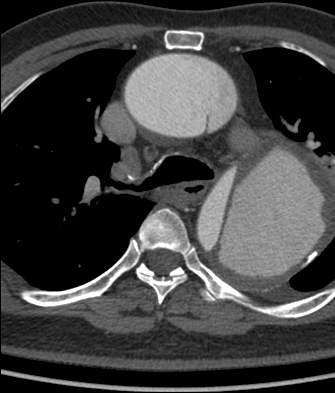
Transverse CT angiography image through the chest.
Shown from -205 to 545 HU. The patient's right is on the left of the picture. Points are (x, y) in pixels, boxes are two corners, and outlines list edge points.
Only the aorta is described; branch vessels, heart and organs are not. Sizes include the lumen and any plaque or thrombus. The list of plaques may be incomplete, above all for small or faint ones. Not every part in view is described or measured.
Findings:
Ascending aorta outline (165, 54) (202, 56) (218, 64) (231, 77) (237, 97) (236, 105) (231, 117) (221, 127) (209, 133) (205, 131) (194, 137) (171, 137) (147, 129) (130, 113) (124, 101) (124, 87) (128, 78) (141, 63) (155, 56): dissection. False lumen: outline (207, 59) (218, 64) (231, 77) (237, 97) (235, 109) (231, 117) (214, 131) (212, 129) (215, 123) (215, 85) (212, 80) (210, 67) (206, 61), along the left wall, about 250 HU.
Descending aorta outline (265, 147) (286, 147) (293, 149) (306, 156) (320, 170) (330, 191) (330, 222) (323, 240) (316, 249) (317, 256) (309, 264) (301, 264) (290, 273) (274, 281) (248, 282) (228, 273) (219, 264) (213, 252) (204, 250) (198, 239) (197, 225) (203, 203) (219, 178) (249, 153): aneurysm with dissection. True lumen: outline (233, 165) (235, 165) (235, 172) (231, 182) (232, 186) (226, 195) (223, 220) (220, 224) (223, 229) (219, 231) (220, 237) (216, 240) (214, 246) (209, 251) (205, 251) (197, 235) (200, 210) (215, 183), on the right side, near 300 HU. False lumen: (271, 226), about 220 HU. Non-calcified plaque or thrombus: outline (265, 147) (273, 148) (233, 187) (234, 177) (237, 172) (236, 165) (249, 153), on the anterior side; (248, 279), on the posterior side; outline (286, 147) (306, 156) (320, 170) (328, 184) (330, 191) (330, 222) (326, 231) (325, 220) (321, 215) (325, 198) (309, 176) (305, 165) (290, 151) (286, 150), along the left anterior wall. Calcified plaque: (311, 257), along the left posterior wall.
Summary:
Dissection of the ascending aorta. Aneurysm with dissection of the descending aorta. Aortic wall calcification.